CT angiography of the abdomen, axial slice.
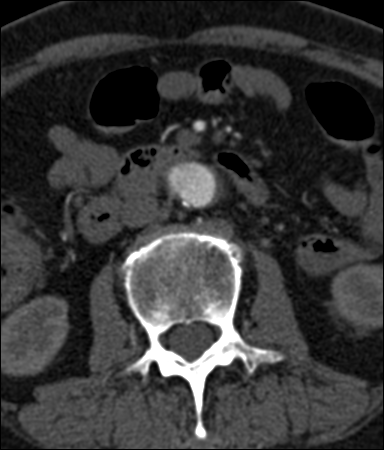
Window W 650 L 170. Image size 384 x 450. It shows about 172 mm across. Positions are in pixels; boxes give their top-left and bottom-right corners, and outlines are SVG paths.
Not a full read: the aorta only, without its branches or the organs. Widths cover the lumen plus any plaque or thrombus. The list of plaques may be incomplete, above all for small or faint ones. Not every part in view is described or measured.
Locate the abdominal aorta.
Outline M180 164H199L213 175L218 183V195L212 203L203 206H185L182 203V197L168 179V173Z.
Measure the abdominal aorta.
About 18 mm wide, cut at a slant.
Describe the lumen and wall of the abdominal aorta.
Lumen: about 260 HU. Wall calcification: (x=185, y=203), on the right posterior side.
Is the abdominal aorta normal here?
Single lumen, without aneurysm or stenosis.